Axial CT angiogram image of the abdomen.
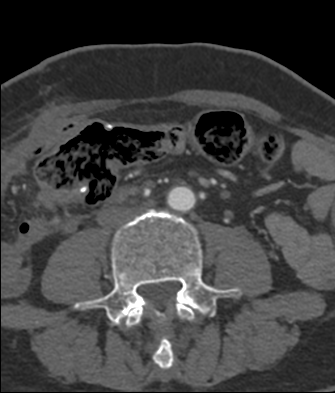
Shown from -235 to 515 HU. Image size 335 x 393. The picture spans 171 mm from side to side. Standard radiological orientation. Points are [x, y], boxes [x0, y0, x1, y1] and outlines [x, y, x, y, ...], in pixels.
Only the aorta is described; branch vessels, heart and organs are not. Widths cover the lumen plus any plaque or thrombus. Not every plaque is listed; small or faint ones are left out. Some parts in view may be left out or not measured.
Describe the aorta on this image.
Abdominal aorta outline [176, 187, 185, 187, 193, 194, 193, 204, 186, 210, 175, 209, 169, 205, 169, 194]: single lumen, without aneurysm or stenosis, about 13 mm across.